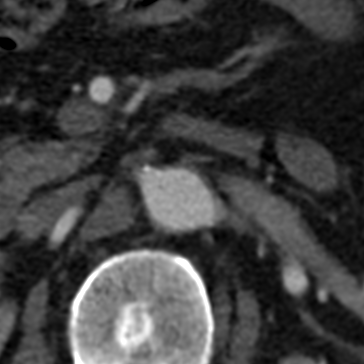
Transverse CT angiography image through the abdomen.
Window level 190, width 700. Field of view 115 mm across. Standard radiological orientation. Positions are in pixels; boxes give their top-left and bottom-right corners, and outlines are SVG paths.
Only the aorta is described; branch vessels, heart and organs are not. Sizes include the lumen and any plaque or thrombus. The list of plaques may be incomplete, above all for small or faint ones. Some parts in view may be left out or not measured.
Findings:
Abdominal aorta x1=142 y1=170 x2=204 y2=229: single lumen, without aneurysm or stenosis, 22 x 18 mm. Contrast-filled lumen: near 270 HU.
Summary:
No aneurysm, dissection or stenosis here.